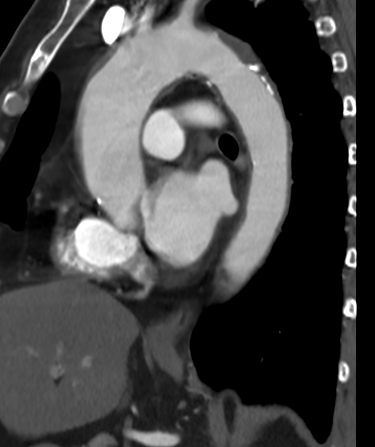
Oblique sagittal (candy-cane) CT angiogram reformat of the thoracic aorta.
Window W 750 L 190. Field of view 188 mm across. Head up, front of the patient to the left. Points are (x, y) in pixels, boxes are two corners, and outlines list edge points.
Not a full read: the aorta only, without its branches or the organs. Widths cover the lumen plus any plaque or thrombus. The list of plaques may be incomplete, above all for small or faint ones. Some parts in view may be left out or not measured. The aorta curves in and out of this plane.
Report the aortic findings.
Aorta from the ascending part to the descending thoracic part: outline (172, 21) (192, 21) (198, 29) (217, 29) (241, 41) (272, 82) (291, 129) (285, 218) (247, 282) (226, 298) (215, 291) (214, 278) (247, 212) (252, 164) (240, 124) (204, 76) (182, 75) (154, 97) (138, 130) (141, 168) (85, 168) (79, 151) (77, 117) (94, 66) (124, 36)
- finding: not aneurysmal, dissected or narrowed
- size: greatest width here about 33 mm
- non-calcified wall material: (101, 63); (226, 288); (239, 48)
- wall calcification: (253, 67); (268, 87)